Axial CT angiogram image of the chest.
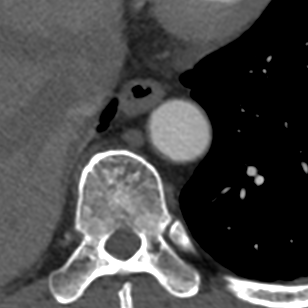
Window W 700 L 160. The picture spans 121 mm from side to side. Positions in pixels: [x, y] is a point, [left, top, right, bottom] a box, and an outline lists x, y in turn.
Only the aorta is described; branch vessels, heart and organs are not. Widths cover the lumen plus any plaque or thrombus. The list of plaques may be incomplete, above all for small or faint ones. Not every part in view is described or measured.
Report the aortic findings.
[{"segment": "descending thoracic aorta", "location": "[153, 102, 206, 158]", "finding": "no aneurysm, dissection or stenosis", "size": "diameter about 22 mm"}]